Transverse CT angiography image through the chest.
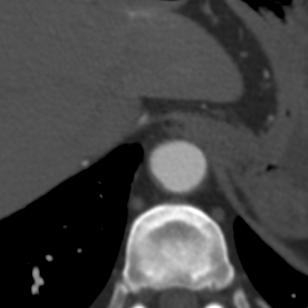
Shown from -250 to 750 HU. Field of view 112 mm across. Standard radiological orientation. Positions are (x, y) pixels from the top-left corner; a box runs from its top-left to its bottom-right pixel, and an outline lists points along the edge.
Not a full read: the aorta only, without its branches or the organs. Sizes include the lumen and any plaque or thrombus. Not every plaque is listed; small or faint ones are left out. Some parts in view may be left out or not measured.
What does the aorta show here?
Descending aorta: outline (169, 142) (191, 143) (205, 158) (205, 172) (201, 179) (183, 192) (166, 188) (151, 170) (153, 151)
- finding: single lumen, without aneurysm or stenosis
- size: diameter about 19 mm